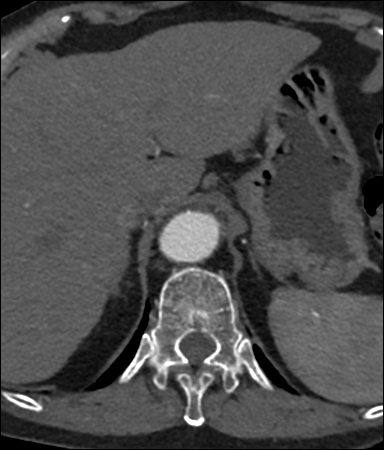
CT angiography of the aorta, axial slice.
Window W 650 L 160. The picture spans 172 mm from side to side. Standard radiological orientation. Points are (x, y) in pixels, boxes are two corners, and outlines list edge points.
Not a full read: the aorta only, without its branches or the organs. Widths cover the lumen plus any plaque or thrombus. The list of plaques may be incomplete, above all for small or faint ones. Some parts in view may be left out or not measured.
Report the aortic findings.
Aorta (161, 212)-(218, 261): single lumen, without aneurysm or stenosis, measuring 27 by 22 mm.